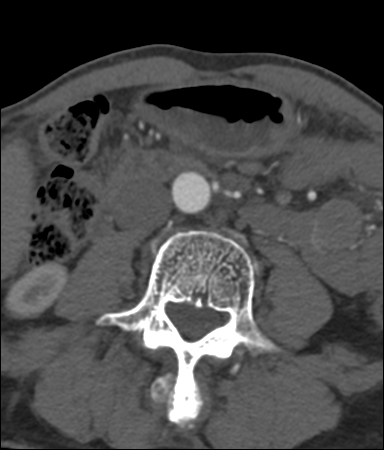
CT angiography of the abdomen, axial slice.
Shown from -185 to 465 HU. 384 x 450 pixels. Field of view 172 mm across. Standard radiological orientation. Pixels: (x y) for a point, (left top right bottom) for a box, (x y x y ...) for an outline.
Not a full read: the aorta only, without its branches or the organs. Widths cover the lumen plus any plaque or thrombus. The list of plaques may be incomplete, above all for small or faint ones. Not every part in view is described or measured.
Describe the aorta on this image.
Abdominal aorta (173 174 209 210): no aneurysm, dissection or stenosis, measuring 17 by 16 mm. Lumen: near 270 HU.